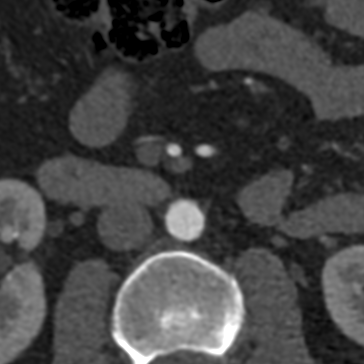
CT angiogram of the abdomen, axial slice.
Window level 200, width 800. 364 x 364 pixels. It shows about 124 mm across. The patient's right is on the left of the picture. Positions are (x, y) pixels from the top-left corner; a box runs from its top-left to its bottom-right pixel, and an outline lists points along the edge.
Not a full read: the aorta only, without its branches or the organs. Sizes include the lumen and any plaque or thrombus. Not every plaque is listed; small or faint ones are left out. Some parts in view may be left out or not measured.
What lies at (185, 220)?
Contrast-filled lumen of the abdominal aorta.
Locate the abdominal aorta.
(167, 200)-(204, 238).
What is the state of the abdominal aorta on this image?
Unremarkable.
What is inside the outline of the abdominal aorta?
Contrast-filled lumen: near 370 HU.
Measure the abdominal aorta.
Measuring 14 by 12 mm.